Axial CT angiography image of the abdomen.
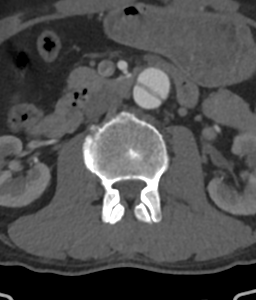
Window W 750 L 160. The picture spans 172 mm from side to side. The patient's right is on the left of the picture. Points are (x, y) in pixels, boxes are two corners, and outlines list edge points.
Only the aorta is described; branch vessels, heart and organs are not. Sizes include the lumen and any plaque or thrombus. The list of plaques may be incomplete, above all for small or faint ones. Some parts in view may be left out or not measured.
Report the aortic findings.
Abdominal aorta: (134, 68)-(168, 107)
- finding: dissection, with two lumens
- size: 28 x 22 mm
- true lumen: (144, 98), along the right posterior wall
- false lumen: outline (149, 68) (158, 69) (167, 77) (168, 90) (163, 98) (159, 94) (155, 94) (148, 86) (138, 82) (139, 75), on the left anterior side, about 280 HU